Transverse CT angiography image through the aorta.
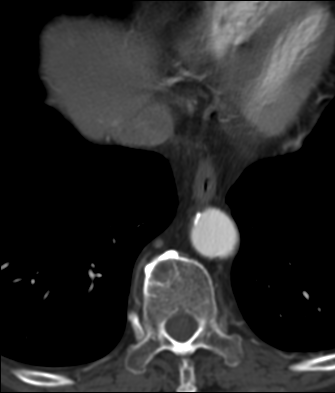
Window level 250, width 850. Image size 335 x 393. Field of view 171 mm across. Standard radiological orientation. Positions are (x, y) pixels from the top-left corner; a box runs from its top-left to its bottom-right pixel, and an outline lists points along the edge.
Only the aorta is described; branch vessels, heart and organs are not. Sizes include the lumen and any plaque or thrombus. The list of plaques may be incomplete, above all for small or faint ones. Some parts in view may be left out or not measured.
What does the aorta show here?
Aorta (189, 207)-(235, 256): single lumen, without aneurysm or stenosis, about 22 mm wide, cut at a slant.